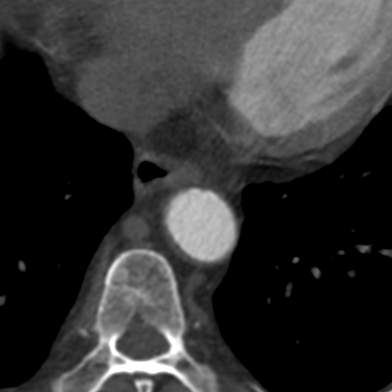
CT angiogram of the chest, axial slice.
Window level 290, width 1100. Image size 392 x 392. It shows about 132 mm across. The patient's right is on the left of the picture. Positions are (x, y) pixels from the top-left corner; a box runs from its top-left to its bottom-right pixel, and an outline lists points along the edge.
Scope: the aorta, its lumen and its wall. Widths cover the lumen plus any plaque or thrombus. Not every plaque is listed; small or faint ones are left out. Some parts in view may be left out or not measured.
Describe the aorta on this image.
[{"segment": "descending thoracic aorta", "location": "outline (189, 186) (214, 190) (232, 214) (234, 242) (218, 260) (192, 262) (184, 258) (169, 239) (167, 206)", "finding": "no aneurysm, dissection or stenosis", "size": "measuring 27 by 23 mm"}]